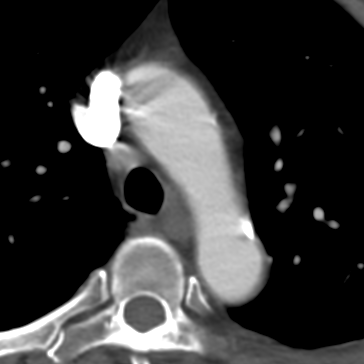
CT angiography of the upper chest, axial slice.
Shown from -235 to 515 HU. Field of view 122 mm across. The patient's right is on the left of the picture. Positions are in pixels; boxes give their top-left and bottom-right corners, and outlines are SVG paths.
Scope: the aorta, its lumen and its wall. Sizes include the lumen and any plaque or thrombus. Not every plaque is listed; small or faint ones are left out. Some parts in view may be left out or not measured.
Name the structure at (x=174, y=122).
Lumen of the aortic arch.
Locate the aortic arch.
Outline M146 63H155L185 79L200 94L218 124L234 203L250 220L260 254L258 280L237 299L221 297L203 277L199 265V226L189 196L133 131L123 102V80L132 69Z.
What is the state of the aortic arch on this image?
Single lumen, without aneurysm or stenosis.
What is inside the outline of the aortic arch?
Lumen: near 330 HU. Calcified plaque: (x=248, y=230).
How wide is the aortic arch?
Seen along its length, about 24 mm in width.